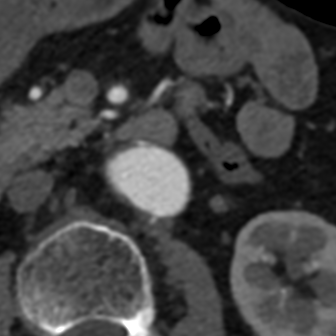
Transverse CT angiography image through the abdomen.
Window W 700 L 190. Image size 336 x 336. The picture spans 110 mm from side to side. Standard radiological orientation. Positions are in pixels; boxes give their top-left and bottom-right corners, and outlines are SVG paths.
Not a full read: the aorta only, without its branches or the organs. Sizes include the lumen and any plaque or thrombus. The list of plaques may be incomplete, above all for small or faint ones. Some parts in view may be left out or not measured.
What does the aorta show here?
[{"segment": "abdominal aorta", "location": "outline M131 143L156 145L183 168L187 182L185 201L172 214H154L137 205L113 181L111 164Z", "finding": "no aneurysm, dissection or stenosis", "size": "short axis about 20 mm (oblique cut)"}]